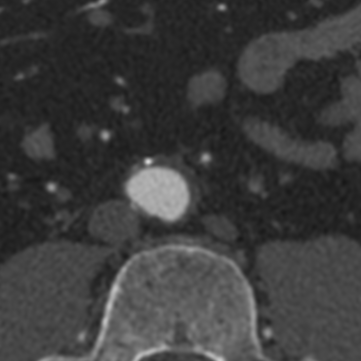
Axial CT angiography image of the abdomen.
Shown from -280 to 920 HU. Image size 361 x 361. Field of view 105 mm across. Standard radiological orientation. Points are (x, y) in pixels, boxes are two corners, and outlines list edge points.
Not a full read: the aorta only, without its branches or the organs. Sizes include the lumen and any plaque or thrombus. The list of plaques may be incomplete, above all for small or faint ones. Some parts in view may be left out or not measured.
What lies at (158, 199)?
Lumen of the abdominal aorta.
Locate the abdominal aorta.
(129, 166)-(187, 216).
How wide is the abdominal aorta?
Short axis about 14 mm (oblique cut).
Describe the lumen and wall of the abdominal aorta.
Lumen: near 510 HU.
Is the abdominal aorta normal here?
Not aneurysmal, dissected or narrowed.